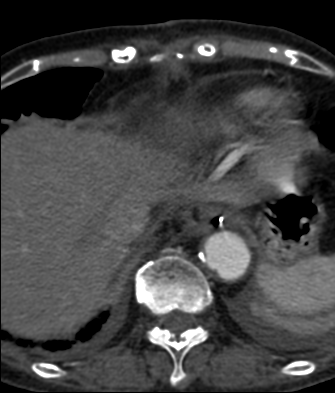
Transverse CT angiogram image through the aorta.
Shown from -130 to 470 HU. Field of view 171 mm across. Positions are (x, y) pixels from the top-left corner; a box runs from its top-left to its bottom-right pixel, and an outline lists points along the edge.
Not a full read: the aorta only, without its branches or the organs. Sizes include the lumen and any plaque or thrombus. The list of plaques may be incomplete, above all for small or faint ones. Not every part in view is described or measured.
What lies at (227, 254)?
Patent lumen of the aorta.
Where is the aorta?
Outline (223, 232) (230, 232) (239, 237) (248, 250) (247, 266) (235, 278) (216, 278) (203, 266) (198, 257) (200, 240) (203, 237).
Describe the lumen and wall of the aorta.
Patent lumen: about 280 HU. Non-calcified wall material: outline (204, 263) (216, 270) (222, 278) (216, 278) (210, 273) (203, 266), on the right posterior side. Calcified plaque: (201, 255), on the right side.
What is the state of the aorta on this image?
Not aneurysmal, dissected or narrowed.
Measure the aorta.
Measuring 27 by 24 mm.